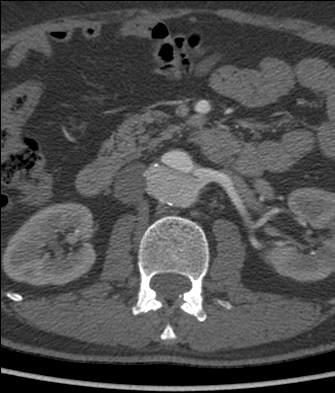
CT angiography of the abdomen, axial slice.
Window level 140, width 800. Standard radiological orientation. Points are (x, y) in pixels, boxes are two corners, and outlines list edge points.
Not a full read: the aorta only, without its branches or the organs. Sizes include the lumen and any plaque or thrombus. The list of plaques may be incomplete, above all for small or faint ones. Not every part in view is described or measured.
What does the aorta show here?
Abdominal aorta: outline (177, 149) (185, 152) (195, 165) (210, 170) (206, 184) (199, 189) (195, 200) (188, 206) (160, 203) (156, 197) (148, 194) (144, 189) (147, 182) (144, 173) (147, 169) (152, 164) (158, 162) (162, 155)
- finding: dissected, with a true and a false lumen
- true lumen: outline (177, 149) (185, 152) (194, 165) (197, 165) (199, 168) (209, 169) (209, 178) (207, 180) (184, 168) (161, 160) (162, 155), along the left anterior wall
- false lumen: outline (164, 162) (186, 170) (193, 177) (195, 175) (207, 181) (198, 190) (195, 200) (190, 205) (174, 206) (165, 199) (161, 198) (159, 200) (146, 187) (147, 178) (144, 173) (152, 164) (155, 166) (157, 164) (165, 166), about 180 HU